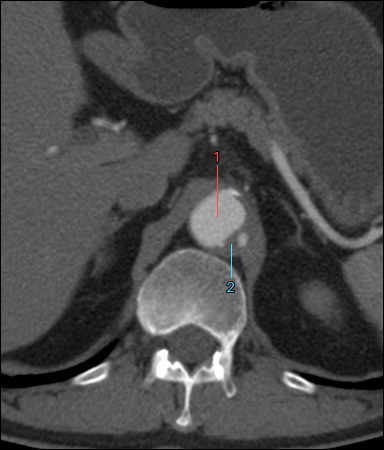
Axial CT angiography image of the aorta.
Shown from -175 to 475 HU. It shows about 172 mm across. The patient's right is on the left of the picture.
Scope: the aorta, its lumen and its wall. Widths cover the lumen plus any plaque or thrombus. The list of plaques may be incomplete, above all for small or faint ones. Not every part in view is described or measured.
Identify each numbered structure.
1. True lumen of the aorta.
2. Non-calcified plaque or thrombus in the aorta.
Dissection of the aorta.